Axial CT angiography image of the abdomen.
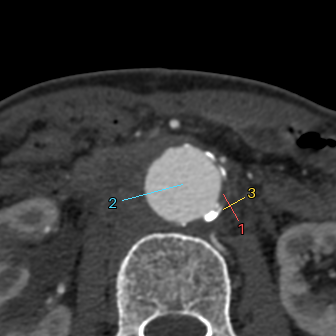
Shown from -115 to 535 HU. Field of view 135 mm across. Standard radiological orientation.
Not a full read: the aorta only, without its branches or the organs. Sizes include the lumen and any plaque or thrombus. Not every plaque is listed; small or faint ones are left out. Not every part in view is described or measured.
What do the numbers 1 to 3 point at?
1. Non-calcified plaque or thrombus in the abdominal aorta.
2. Contrast-filled lumen of the abdominal aorta.
3. Calcified plaque in the abdominal aorta.
Aneurysm of the abdominal aorta. Calcified plaque and non-calcified plaque or thrombus.